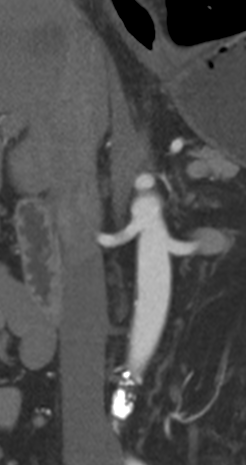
CT angiogram of the abdomen, coronal view.
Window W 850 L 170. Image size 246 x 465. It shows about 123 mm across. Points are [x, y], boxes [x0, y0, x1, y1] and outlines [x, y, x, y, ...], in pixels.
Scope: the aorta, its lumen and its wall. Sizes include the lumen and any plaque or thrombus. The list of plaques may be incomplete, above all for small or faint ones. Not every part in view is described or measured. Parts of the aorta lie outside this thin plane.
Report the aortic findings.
Abdominal aorta outline [142, 197, 155, 199, 159, 207, 157, 218, 168, 239, 177, 246, 166, 253, 169, 266, 166, 308, 157, 337, 148, 356, 139, 366, 131, 366, 130, 336, 136, 325, 140, 290, 139, 249, 144, 231, 129, 226, 136, 216, 134, 206]: not aneurysmal, dissected or narrowed, cut off-center by this plane.